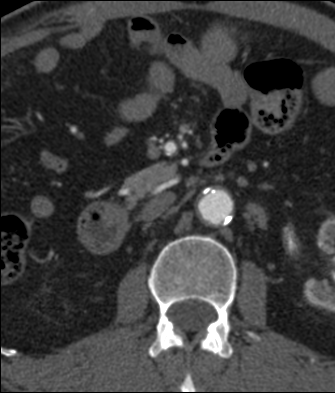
Transverse CT angiogram image through the abdomen.
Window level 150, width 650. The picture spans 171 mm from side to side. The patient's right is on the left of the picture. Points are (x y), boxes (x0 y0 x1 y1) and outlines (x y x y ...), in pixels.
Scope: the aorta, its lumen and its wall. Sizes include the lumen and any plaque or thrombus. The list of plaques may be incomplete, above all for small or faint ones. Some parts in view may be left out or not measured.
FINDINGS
Abdominal aorta (197 185 233 226): not aneurysmal, dissected or narrowed, 22 x 19 mm. Contrast-filled lumen: outline (218 190 227 194 232 205 230 212 226 211 222 215 222 220 212 223 203 217 199 210 199 202 204 197 215 195). Calcified plaque: (206 191), along the anterior wall; (228 219), on the left posterior side.
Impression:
No aneurysm, dissection or stenosis here. Calcified plaque.